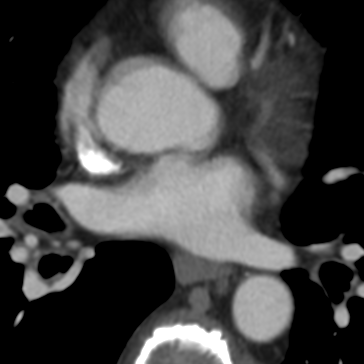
Axial CT angiogram image of the chest.
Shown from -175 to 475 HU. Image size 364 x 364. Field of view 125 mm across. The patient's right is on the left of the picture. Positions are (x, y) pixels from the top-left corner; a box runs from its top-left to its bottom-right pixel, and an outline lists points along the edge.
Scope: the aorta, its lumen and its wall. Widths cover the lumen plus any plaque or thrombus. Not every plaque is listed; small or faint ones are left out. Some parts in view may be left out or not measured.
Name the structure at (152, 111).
Lumen of the proximal ascending aorta.
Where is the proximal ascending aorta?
(99, 67)-(211, 150).
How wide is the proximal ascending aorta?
Short axis about 28 mm (oblique cut).
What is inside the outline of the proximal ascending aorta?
Lumen: near 270 HU.
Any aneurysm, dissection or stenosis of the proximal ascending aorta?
Unremarkable.
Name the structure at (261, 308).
Lumen of the descending aorta.
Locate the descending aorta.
(236, 278)-(287, 337).
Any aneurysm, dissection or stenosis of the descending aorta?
Unremarkable.
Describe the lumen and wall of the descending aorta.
Lumen: near 260 HU.
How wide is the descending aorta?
21 x 18 mm.